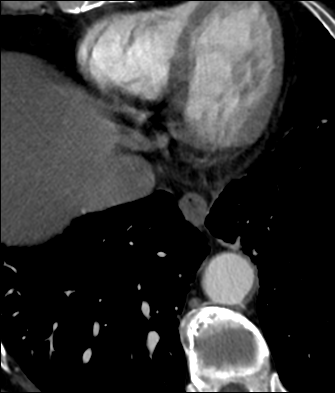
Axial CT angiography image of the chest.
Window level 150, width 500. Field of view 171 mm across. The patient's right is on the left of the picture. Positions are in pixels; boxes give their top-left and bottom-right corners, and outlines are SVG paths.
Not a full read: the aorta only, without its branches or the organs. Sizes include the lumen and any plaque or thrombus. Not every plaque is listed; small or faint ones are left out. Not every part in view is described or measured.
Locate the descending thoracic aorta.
x1=204 y1=254 x2=252 y2=303.
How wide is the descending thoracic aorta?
Measuring 27 by 24 mm.
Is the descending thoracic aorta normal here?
Not aneurysmal, dissected or narrowed.
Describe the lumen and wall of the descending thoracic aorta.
Lumen: near 250 HU.